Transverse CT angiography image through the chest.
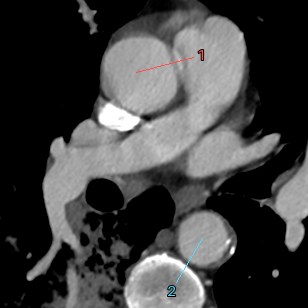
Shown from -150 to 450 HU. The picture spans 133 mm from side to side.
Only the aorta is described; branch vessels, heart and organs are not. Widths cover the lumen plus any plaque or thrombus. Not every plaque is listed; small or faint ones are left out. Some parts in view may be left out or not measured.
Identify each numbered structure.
1. Patent lumen of the proximal ascending aorta.
2. Patent lumen of the descending thoracic aorta.
No aneurysm, dissection or stenosis here. Atherosclerosis, with calcified and non-calcified wall material.